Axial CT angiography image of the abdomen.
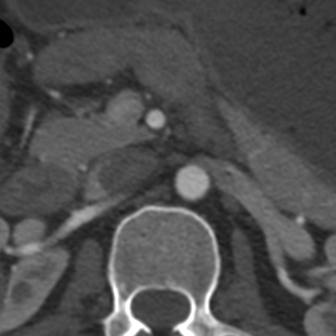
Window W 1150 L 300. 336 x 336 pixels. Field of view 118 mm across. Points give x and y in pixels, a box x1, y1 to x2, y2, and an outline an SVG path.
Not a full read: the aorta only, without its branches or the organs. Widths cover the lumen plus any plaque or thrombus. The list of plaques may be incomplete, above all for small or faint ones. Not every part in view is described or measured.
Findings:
Abdominal aorta x1=177 y1=165 x2=208 y2=199: unremarkable, 12 x 11 mm.
IMPRESSION
Normal aorta here.